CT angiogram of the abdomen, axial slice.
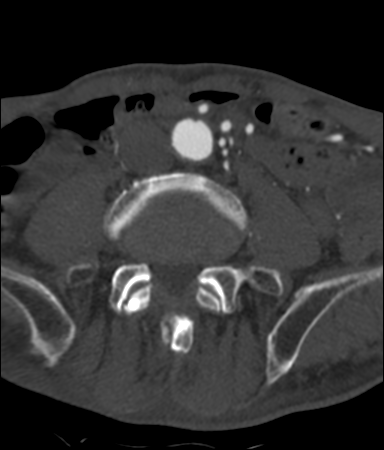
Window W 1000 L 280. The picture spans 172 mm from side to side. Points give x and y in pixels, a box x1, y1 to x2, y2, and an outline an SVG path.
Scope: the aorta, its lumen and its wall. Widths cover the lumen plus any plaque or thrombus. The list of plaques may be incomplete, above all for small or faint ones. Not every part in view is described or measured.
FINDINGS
Abdominal aorta x1=173 y1=119 x2=212 y2=159: single lumen, without aneurysm or stenosis, about 19 mm across. Patent lumen: near 570 HU.
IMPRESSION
No aneurysm, dissection or stenosis here.